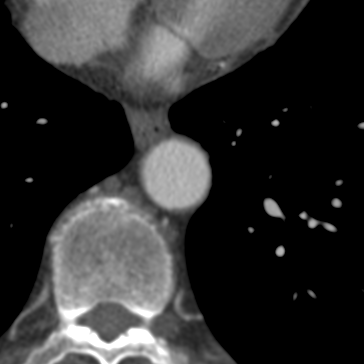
CT angiography of the chest, axial slice.
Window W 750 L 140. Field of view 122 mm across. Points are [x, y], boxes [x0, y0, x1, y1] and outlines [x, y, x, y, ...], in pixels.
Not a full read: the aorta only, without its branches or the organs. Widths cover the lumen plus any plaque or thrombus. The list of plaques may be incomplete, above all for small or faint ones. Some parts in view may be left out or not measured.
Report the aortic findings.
[{"segment": "descending aorta", "location": "[143, 141, 208, 208]", "finding": "not aneurysmal, dissected or narrowed", "size": "measuring 23 by 22 mm", "contrast-filled lumen": "about 280 HU"}]